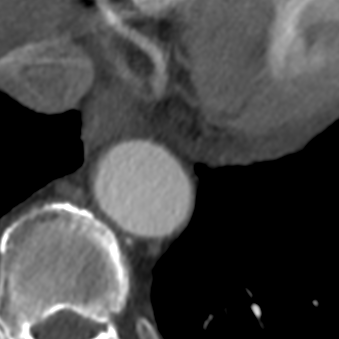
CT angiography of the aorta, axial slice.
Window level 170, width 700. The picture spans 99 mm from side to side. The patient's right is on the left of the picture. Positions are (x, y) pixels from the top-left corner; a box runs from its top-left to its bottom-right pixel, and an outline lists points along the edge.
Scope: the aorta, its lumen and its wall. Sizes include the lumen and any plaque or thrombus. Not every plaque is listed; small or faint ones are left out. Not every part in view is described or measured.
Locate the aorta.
(96, 143)-(187, 234).
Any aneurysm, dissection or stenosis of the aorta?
Not aneurysmal, dissected or narrowed.
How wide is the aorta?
29 x 24 mm.
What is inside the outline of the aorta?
Patent lumen: about 260 HU.